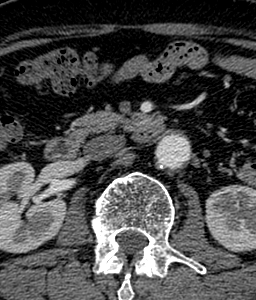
Axial CT angiography image of the aorta.
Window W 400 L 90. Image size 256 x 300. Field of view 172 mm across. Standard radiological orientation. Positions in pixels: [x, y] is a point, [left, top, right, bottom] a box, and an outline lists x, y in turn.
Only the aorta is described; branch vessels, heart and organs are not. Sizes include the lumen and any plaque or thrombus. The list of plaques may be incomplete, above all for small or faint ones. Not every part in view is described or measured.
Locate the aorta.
[156, 135, 189, 168].
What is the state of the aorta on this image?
Not aneurysmal, dissected or narrowed.
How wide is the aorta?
About 23 mm across.
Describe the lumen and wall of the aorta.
Contrast-filled lumen: about 190 HU.